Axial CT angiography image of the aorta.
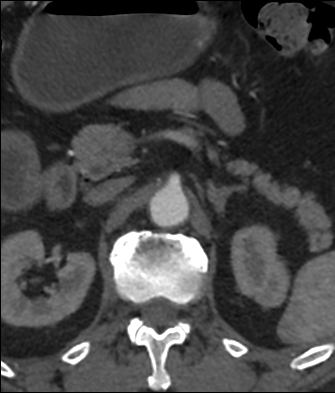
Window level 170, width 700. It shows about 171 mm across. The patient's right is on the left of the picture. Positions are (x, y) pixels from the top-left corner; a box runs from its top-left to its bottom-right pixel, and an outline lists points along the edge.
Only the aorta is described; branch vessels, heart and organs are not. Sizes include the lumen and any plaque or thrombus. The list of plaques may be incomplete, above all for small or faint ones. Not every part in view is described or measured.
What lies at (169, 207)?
Patent lumen of the aorta.
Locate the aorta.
(152, 185)-(186, 224).
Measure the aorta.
Diameter about 19 mm.
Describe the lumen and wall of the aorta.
Patent lumen: near 290 HU.
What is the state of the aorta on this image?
No aneurysm, dissection or stenosis.